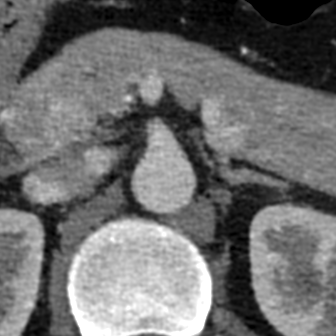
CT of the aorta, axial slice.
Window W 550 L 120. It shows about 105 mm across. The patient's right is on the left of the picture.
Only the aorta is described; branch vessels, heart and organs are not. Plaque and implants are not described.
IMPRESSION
This is an arterial-phase CT angiogram. Attenuation in the aorta is near 220 HU. Normal aorta.